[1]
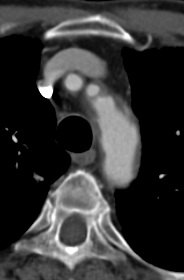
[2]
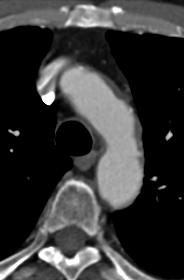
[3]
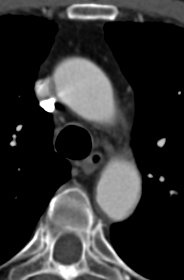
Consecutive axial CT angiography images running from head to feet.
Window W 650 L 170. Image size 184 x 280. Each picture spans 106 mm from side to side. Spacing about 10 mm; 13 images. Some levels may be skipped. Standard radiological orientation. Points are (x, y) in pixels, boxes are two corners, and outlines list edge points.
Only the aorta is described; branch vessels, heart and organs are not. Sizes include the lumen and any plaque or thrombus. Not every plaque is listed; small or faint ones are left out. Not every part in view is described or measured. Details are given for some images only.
Image 1. Aortic arch outline (95, 84) (105, 85) (128, 109) (135, 120) (138, 145) (140, 147) (140, 162) (137, 172) (124, 186) (114, 184) (106, 176) (104, 171) (105, 158) (102, 154) (99, 133) (94, 124) (94, 118) (85, 105) (84, 94) (90, 91): no aneurysm, dissection or stenosis, seen along its length, about 22 mm in width. Lumen: (119, 138). Non-calcified wall material: (88, 103); (106, 91).
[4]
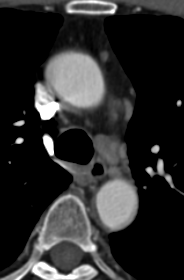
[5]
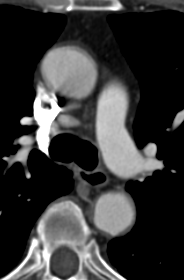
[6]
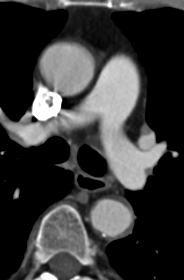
Image 4. Ascending aorta outline (68, 51) (90, 56) (97, 64) (104, 78) (104, 93) (97, 105) (88, 107) (72, 105) (56, 96) (48, 85) (47, 66) (49, 62) (55, 56): single lumen, without aneurysm or stenosis, about 30 mm wide, cut at a slant. Descending thoracic aorta outline (114, 179) (125, 180) (134, 188) (136, 209) (133, 218) (123, 228) (108, 230) (99, 225) (94, 219) (92, 204) (100, 188) (108, 181): no aneurysm, dissection or stenosis, short axis about 26 mm (oblique cut). Non-calcified wall material: (95, 214), along the right posterior wall.
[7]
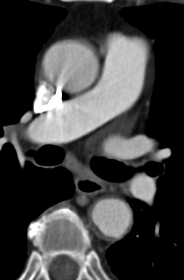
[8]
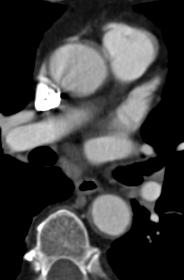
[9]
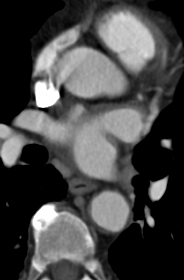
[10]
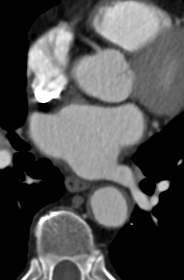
Image 8. Proximal ascending aorta outline (69, 43) (80, 43) (92, 48) (104, 61) (106, 75) (91, 92) (59, 85) (50, 74) (51, 57) (57, 49): not aneurysmal, dissected or narrowed, measuring 34 by 27 mm. Descending thoracic aorta outline (101, 195) (117, 196) (129, 208) (130, 220) (128, 225) (121, 233) (113, 237) (103, 236) (95, 231) (88, 218) (91, 205): not aneurysmal, dissected or narrowed, 25 x 24 mm.
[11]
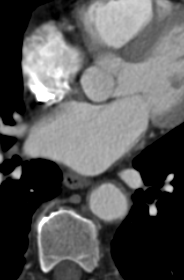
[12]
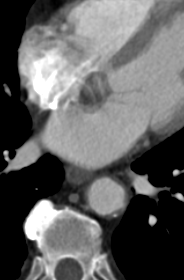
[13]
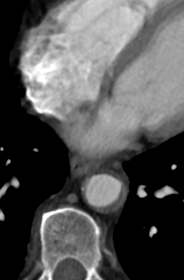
Image 13. Descending thoracic aorta outline (99, 173) (116, 175) (125, 189) (125, 196) (121, 204) (113, 210) (101, 211) (95, 209) (87, 201) (84, 186) (93, 175): single lumen, without aneurysm or stenosis, diameter about 23 mm. Lumen: (102, 190). Non-calcified wall material: (115, 205), on the left posterior side.
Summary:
No aneurysm, dissection or stenosis on these images. Atherosclerosis, with non-calcified plaque or thrombus.